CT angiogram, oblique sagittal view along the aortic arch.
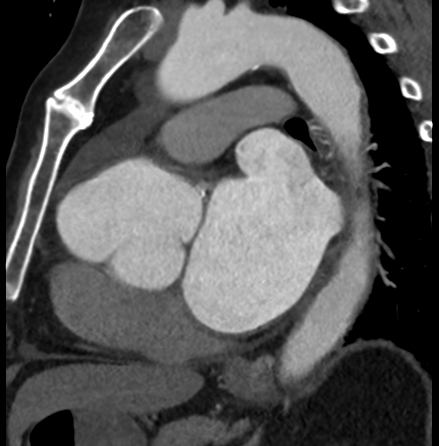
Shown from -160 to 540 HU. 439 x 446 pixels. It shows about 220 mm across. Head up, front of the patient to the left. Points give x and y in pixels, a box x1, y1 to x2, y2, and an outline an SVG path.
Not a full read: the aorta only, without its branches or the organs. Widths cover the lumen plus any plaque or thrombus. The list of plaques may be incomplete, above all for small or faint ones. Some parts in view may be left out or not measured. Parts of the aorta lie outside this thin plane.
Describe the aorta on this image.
Ascending aorta x1=56 y1=157 x2=201 y2=228: no dissection or stenosis seen; the true width is hard to judge on this cut, only partly in this plane.
Aorta from the arch to the descending thoracic part outline M249 9L263 16L304 21L330 35L326 37L346 51L360 90L358 107L365 108L368 117L367 123L360 124L356 162L344 155L328 126L279 65L248 69L192 100L165 96L159 86V68L178 37L179 23Z: mildly dilated in the arch, greatest width here about 35 mm. Non-calcified wall material: outline M360 108L367 110L368 117L365 123L359 122Z.
Descending thoracic aorta outline M363 213L364 231H368L365 280L370 282L364 305L328 351L303 373L287 377L282 359L288 340L322 285L339 272L345 253L355 243L357 216Z: single lumen, without aneurysm or stenosis, cut off-center by this plane. Non-calcified wall material: (x=359, y=305), about 80 HU.